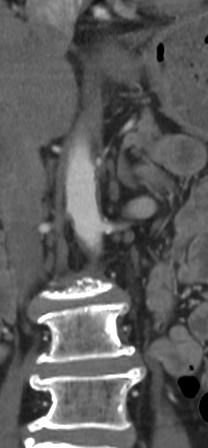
CT angiogram of the abdomen, coronal view.
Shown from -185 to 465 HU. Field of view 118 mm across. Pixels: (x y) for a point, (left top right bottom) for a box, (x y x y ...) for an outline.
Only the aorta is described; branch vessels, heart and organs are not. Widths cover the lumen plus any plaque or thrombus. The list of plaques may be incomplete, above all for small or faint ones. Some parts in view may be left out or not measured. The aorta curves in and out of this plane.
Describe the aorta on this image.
Abdominal aorta: outline (76 147 86 147 88 161 94 162 96 168 93 173 95 208 101 222 108 227 106 231 99 232 98 239 94 244 89 244 83 238 76 229 75 219 68 214 68 173 70 158)
- finding: not aneurysmal, dissected or narrowed
- size: greatest width here about 15 mm